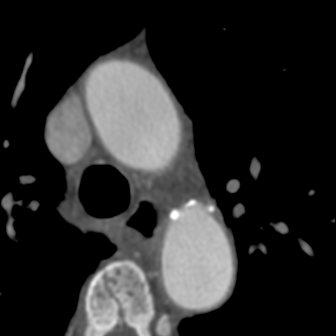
CT angiogram of the chest, axial slice.
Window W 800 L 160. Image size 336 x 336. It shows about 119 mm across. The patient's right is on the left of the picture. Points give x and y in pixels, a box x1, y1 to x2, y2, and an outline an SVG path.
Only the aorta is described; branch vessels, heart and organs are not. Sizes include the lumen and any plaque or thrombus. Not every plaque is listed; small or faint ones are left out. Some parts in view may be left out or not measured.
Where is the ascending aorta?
x1=86 y1=63 x2=178 y2=169.
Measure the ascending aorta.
About 28 mm wide, cut at a slant.
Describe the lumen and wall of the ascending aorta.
Lumen: about 300 HU.
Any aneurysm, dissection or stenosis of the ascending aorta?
Not aneurysmal, dissected or narrowed.
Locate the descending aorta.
x1=162 y1=199 x2=231 y2=307.
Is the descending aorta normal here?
Not aneurysmal, dissected or narrowed.
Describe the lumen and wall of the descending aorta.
Lumen: about 340 HU. Calcified plaque: (x=174, y=215), along the right anterior wall; (x=192, y=202), on the anterior side.
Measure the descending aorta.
About 25 mm wide, cut at a slant.